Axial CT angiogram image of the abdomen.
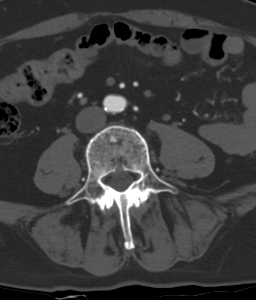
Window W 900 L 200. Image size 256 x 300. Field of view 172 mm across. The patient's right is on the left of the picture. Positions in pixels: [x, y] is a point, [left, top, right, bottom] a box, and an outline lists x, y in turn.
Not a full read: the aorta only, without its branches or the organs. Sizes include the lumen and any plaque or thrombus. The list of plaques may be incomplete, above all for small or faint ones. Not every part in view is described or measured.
Findings:
Abdominal aorta [104, 96, 125, 111]: single lumen, without aneurysm or stenosis, about 11 mm wide, cut at a slant. Patent lumen: near 440 HU. Wall calcification: [106, 108], on the right posterior side.
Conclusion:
No aneurysm, dissection or stenosis here. Atherosclerosis, with calcified plaque.